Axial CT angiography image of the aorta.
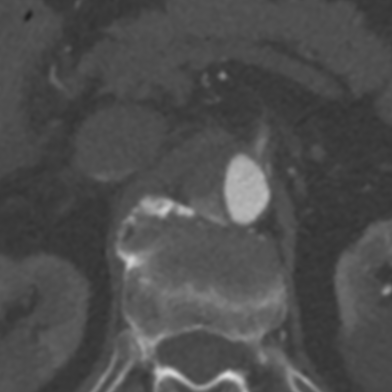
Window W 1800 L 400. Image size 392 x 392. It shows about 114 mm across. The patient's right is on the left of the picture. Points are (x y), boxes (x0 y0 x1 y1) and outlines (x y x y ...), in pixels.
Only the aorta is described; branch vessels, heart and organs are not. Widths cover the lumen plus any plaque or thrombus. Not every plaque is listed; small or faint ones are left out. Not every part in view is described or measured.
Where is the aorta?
(187 150 269 229).
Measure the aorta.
Diameter about 24 mm.
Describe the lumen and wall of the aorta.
True lumen: outline (238 152 247 154 268 172 269 193 262 194 268 200 267 208 247 225 238 225 228 217 224 201 226 164), along the left wall. False lumen: outline (217 150 235 152 223 173 223 214 212 211 213 202 199 206 187 199 192 168), on the right side, near 70 HU.
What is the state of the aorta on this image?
Dissection, with two lumens.